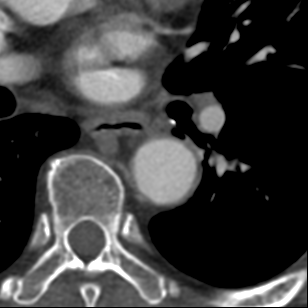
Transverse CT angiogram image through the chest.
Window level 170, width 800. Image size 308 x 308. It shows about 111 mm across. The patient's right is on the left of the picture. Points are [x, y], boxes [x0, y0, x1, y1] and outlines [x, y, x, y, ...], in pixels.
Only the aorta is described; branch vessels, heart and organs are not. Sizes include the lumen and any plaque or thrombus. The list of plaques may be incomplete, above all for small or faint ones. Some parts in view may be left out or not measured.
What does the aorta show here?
Descending aorta [136, 140, 193, 201]: single lumen, without aneurysm or stenosis, measuring 23 by 21 mm.